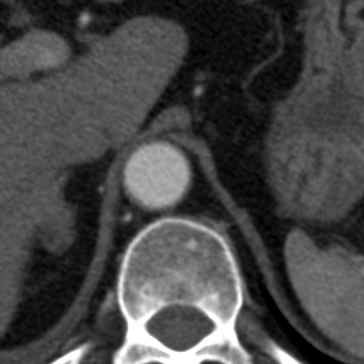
CT angiography of the aorta, axial slice.
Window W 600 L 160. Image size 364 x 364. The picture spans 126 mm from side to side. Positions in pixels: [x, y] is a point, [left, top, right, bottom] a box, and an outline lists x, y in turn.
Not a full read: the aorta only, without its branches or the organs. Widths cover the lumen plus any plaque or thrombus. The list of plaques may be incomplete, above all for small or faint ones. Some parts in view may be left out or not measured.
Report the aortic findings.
Aorta outline [155, 142, 170, 144, 188, 166, 184, 191, 170, 205, 161, 207, 141, 203, 125, 185, 125, 164, 129, 156, 143, 144]: single lumen, without aneurysm or stenosis, about 22 mm across.